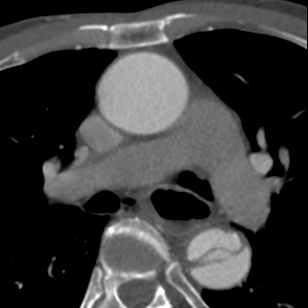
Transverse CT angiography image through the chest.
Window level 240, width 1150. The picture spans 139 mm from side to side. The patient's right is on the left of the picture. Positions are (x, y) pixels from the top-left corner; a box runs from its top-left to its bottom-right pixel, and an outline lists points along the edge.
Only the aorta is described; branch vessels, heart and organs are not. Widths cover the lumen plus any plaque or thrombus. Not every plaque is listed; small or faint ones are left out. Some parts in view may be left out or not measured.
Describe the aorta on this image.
Ascending aorta: (97, 52)-(188, 134)
- finding: mild dilatation
- size: measuring 42 by 38 mm
Descending aorta: (186, 228)-(249, 288)
- finding: dissected, with a true and a false lumen
- size: diameter about 28 mm
- true lumen: (211, 245), on the right anterior side, near 430 HU
- false lumen: outline (244, 248) (249, 250) (248, 270) (233, 285) (212, 288) (203, 285) (191, 274) (191, 268) (203, 265) (204, 262) (224, 259), along the posterior wall, about 410 HU
- calcified plaque: (234, 236), on the left anterior side
The ascending aorta is spared here and on the rest of the scan: Stanford type B.